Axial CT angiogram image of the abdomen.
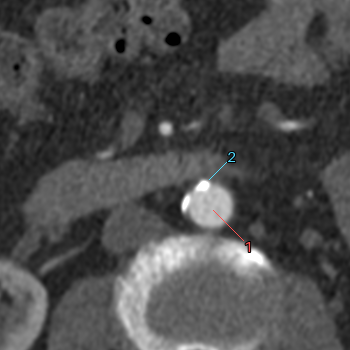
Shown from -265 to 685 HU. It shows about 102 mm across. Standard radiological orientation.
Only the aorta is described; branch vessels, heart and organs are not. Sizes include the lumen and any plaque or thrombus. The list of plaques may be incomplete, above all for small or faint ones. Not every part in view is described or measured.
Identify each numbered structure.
1. Contrast-filled lumen of the abdominal aorta.
2. Calcified plaque in the abdominal aorta.
No aneurysm, dissection or stenosis here. Atherosclerosis, with aortic wall calcification.